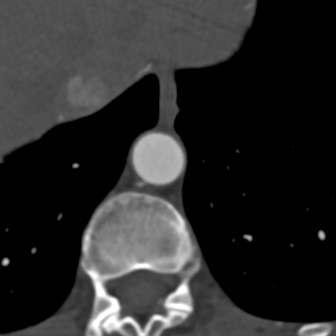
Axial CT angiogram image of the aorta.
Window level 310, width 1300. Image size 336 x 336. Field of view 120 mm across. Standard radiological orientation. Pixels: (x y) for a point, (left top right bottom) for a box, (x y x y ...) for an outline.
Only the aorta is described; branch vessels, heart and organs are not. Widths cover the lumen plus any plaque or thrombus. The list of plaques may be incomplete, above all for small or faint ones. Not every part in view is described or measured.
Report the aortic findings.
Aorta (134 134 182 181): not aneurysmal, dissected or narrowed, diameter about 18 mm. Patent lumen: about 530 HU.